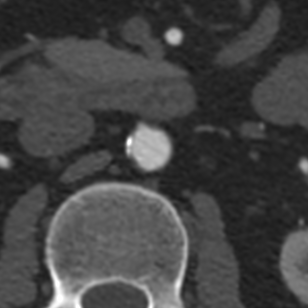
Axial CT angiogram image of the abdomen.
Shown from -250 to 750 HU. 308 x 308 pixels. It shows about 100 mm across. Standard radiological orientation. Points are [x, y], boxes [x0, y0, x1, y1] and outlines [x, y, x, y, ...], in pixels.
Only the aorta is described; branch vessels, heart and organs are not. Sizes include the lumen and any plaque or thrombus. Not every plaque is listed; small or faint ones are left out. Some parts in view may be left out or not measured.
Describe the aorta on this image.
Abdominal aorta outline [140, 122, 152, 122, 172, 138, 170, 155, 155, 173, 138, 171, 125, 154, 125, 135]: not aneurysmal, dissected or narrowed, diameter about 16 mm. Contrast-filled lumen: [152, 149]. Wall calcification: [129, 142], along the right wall.